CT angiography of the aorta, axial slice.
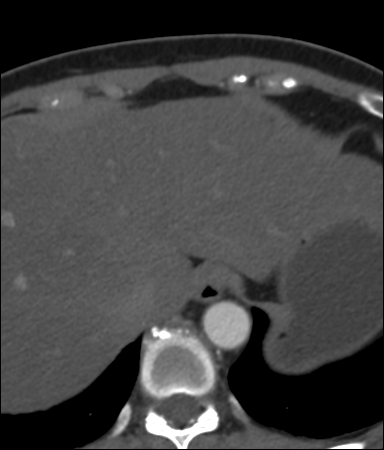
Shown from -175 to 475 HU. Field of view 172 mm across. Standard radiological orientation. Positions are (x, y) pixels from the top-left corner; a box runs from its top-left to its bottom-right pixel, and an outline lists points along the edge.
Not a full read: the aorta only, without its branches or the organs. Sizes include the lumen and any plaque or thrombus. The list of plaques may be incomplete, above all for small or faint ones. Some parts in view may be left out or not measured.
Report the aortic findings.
Aorta outline (218, 303) (233, 303) (248, 317) (246, 337) (234, 347) (221, 347) (215, 344) (204, 329) (204, 315): normal, measuring 21 by 20 mm. Lumen: about 260 HU.